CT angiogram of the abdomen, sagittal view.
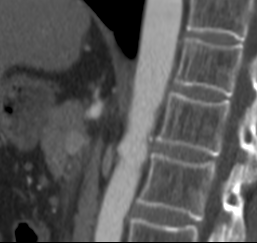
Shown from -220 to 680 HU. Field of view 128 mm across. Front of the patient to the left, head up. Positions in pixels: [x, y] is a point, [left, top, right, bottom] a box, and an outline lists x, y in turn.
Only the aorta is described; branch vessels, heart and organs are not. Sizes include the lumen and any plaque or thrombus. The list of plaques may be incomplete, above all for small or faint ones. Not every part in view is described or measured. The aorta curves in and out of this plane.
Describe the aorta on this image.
Aorta from the descending thoracic part to the abdominal part outline [148, 0, 184, 0, 174, 59, 162, 99, 154, 113, 142, 173, 124, 216, 120, 239, 96, 241, 98, 216, 116, 163, 121, 159, 118, 146, 129, 129]: single lumen, without aneurysm or stenosis, greatest width here about 18 mm.